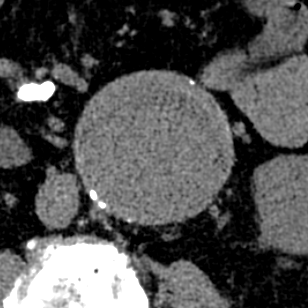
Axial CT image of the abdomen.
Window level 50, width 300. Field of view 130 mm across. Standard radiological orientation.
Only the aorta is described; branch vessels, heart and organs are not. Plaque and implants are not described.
The image passes through the abdominal aorta.
Non-contrast CT. Attenuation in the aorta is near 40 HU.